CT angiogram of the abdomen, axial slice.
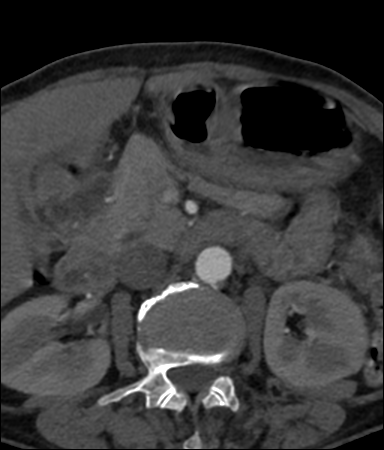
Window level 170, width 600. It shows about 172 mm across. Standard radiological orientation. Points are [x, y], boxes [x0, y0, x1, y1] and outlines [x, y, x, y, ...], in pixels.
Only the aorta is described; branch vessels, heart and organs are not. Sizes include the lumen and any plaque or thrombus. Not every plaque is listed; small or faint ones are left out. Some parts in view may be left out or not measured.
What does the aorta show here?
Abdominal aorta: [197, 248, 230, 281]
- finding: single lumen, without aneurysm or stenosis
- size: about 15 mm across